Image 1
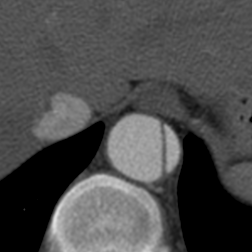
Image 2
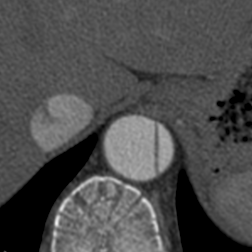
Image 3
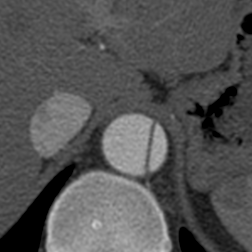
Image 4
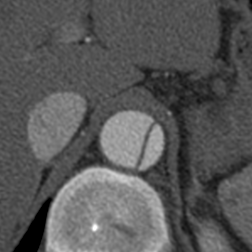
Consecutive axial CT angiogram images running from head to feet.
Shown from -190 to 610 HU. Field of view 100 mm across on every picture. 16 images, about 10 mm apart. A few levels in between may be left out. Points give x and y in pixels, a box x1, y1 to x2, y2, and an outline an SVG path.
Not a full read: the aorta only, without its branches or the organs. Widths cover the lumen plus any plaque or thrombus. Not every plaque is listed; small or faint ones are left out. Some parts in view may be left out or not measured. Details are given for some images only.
Image 1. Aorta x1=107 y1=114 x2=179 y2=181: dissection, with two lumens, 29 x 25 mm. True lumen: (x=172, y=150), on the left side. False lumen: (x=135, y=146), about 310 HU.
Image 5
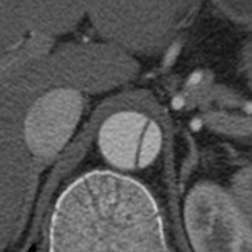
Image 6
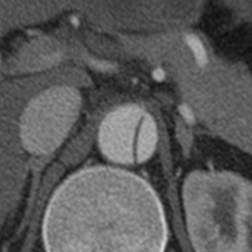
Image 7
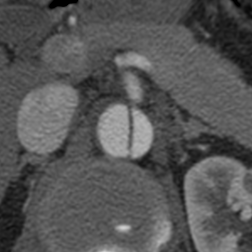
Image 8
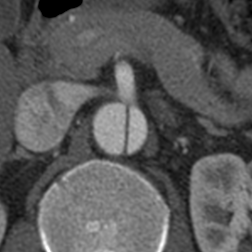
Image 7. Aorta x1=99 y1=102 x2=152 y2=155: dissected, with a true and a false lumen, 22 x 21 mm. True lumen: (x=142, y=136), along the left wall. False lumen: (x=114, y=139), along the right wall, about 310 HU.
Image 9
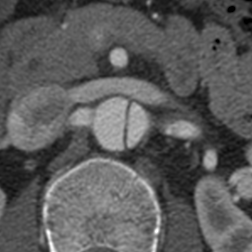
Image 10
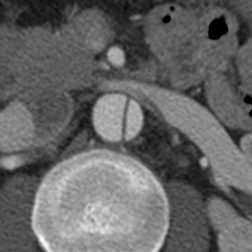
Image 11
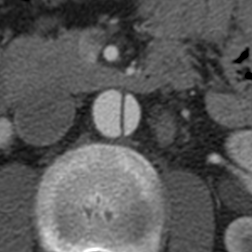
Image 10. Abdominal aorta x1=94 y1=94 x2=142 y2=140: dissected, with a true and a false lumen, about 19 mm across. True lumen: (x=134, y=119), along the left wall. False lumen: (x=108, y=119), on the right side, about 330 HU.
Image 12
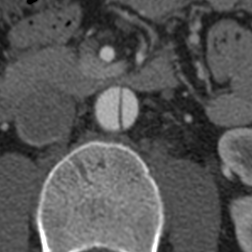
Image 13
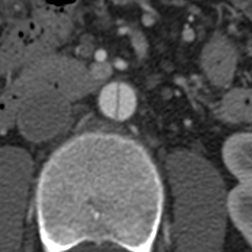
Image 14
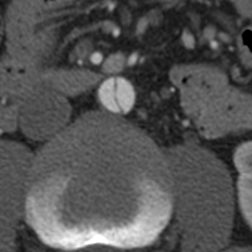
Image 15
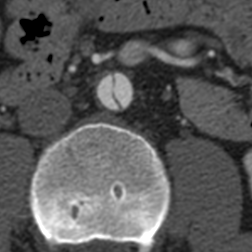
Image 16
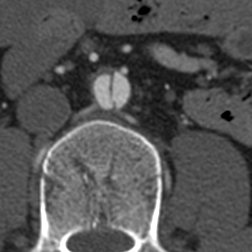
Image 13. Abdominal aorta x1=101 y1=85 x2=133 y2=117: dissection, with two lumens, about 14 mm across. True lumen: (x=124, y=97), on the left side. False lumen: (x=111, y=105), on the right side, near 350 HU.
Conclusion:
Dissection of the aorta, seen from images 1 to 16, widest on image 1 (short axis about 25 mm).